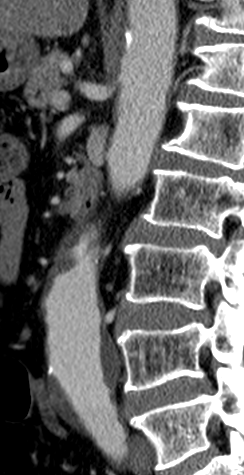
CT angiogram of the abdomen, sagittal view.
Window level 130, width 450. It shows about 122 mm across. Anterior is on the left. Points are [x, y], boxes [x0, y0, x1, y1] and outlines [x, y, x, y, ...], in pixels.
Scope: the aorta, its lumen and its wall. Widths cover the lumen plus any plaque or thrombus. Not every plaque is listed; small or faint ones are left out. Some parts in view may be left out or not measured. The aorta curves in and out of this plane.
FINDINGS
Aorta from the descending thoracic part to the diaphragm [105, 0, 176, 191]: no aneurysm, dissection or stenosis, greatest width here about 26 mm. Calcified plaque: [128, 37].
Abdominal aorta [44, 230, 99, 325]: no dissection or stenosis seen; the true width is hard to judge on this cut, only partly in this plane. Lumen: [72, 297], about 190 HU. Non-calcified wall material: outline [74, 230, 83, 231, 78, 238, 78, 243, 70, 250, 75, 263, 68, 271, 63, 269, 55, 275, 53, 282, 49, 283, 48, 273, 55, 263, 55, 258, 59, 257, 57, 253, 60, 244].
Abdominal aorta [47, 318, 123, 435]: aneurysm, greatest width here about 34 mm. Lumen: outline [86, 320, 99, 321, 99, 362, 102, 381, 110, 390, 109, 401, 116, 409, 117, 421, 122, 428, 121, 435, 93, 435, 90, 433, 84, 420, 80, 419, 63, 388, 51, 373, 53, 369, 49, 365, 50, 355, 47, 351, 48, 327]. Non-calcified wall material: [59, 397]; [109, 361].
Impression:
Aneurysm of the abdominal aorta. Calcified and non-calcified wall material.